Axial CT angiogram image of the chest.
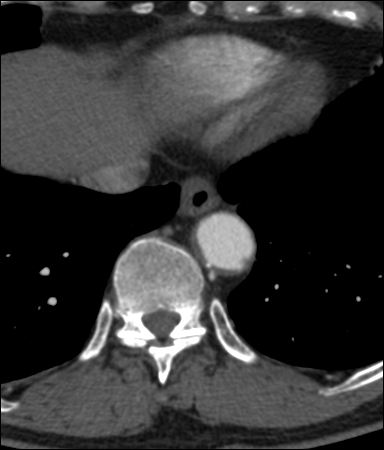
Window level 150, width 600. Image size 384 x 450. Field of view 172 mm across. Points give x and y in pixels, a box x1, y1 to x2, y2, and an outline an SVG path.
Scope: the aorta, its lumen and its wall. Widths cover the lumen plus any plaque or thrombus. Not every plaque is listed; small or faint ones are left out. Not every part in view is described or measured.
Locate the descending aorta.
x1=192 y1=213 x2=252 y2=275.
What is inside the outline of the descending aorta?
Patent lumen: outline M221 213L236 218L248 230L252 241L251 254L242 261L243 265L239 269H227L207 263L198 242L197 232L200 223L212 215Z. Non-calcified plaque or thrombus: outline M192 235L197 237L203 259H200L192 248Z, on the right side; outline M212 266L239 270V273L219 275L212 270Z, on the posterior side; (x=248, y=262), on the left posterior side.
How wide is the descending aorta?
Diameter about 28 mm.
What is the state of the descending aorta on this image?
Single lumen, without aneurysm or stenosis.